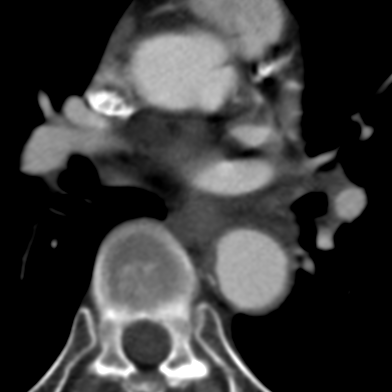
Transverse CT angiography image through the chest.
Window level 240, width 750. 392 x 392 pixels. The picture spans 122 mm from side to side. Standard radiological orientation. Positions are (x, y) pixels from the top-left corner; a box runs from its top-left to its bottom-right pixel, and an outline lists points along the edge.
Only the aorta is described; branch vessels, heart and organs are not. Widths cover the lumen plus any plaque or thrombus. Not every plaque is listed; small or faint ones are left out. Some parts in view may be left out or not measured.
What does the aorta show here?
Proximal ascending aorta outline (194, 31) (213, 35) (229, 49) (235, 88) (216, 110) (198, 106) (163, 108) (146, 101) (130, 79) (130, 62) (135, 51) (157, 35): no aneurysm, dissection or stenosis, short axis about 25 mm (oblique cut). Patent lumen: about 390 HU.
Descending thoracic aorta outline (239, 226) (257, 226) (274, 234) (287, 256) (283, 289) (263, 307) (237, 307) (217, 291) (208, 274) (208, 256) (213, 245) (222, 234): no aneurysm, dissection or stenosis, 26 x 25 mm. Non-calcified plaque or thrombus: outline (213, 247) (218, 276) (215, 285) (208, 274) (208, 256), on the right side, about 110 HU.